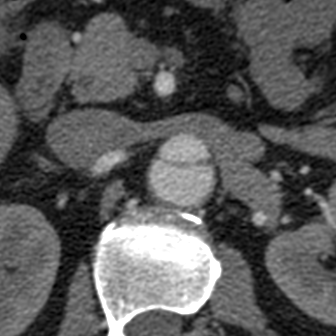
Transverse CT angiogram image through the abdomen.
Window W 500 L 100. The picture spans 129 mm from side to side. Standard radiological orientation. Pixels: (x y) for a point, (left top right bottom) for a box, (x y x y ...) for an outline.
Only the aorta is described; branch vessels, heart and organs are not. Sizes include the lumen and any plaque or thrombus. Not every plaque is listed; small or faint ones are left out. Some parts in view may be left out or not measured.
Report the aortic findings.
Abdominal aorta outline (176 134 192 134 208 144 212 188 198 204 166 201 153 192 150 183 150 170 160 154 160 148): dissection, with two lumens, measuring 28 by 24 mm. True lumen: outline (179 134 192 134 197 139 203 139 208 157 199 159 197 165 189 169 169 166 160 158 160 148 172 136), on the anterior side, about 190 HU. False lumen: (182 186), along the posterior wall, near 170 HU.